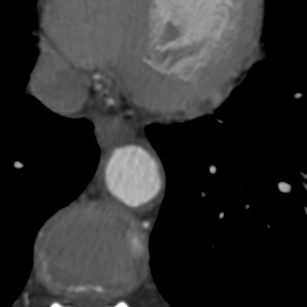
Axial CT angiogram image of the chest.
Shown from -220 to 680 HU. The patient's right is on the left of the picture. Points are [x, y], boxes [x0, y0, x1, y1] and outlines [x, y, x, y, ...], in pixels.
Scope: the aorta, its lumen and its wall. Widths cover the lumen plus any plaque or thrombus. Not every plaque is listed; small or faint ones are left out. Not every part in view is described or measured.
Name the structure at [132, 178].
Patent lumen of the descending thoracic aorta.
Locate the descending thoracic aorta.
[106, 147, 158, 206].
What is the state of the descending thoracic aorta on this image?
Single lumen, without aneurysm or stenosis.
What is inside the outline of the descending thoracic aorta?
Patent lumen: near 390 HU.